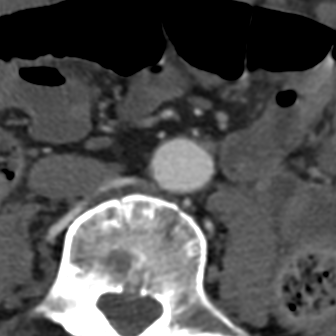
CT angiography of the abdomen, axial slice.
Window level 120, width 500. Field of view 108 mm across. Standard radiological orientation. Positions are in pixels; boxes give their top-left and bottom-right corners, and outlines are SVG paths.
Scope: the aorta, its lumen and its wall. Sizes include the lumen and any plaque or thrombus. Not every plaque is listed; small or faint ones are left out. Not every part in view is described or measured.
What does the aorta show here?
Abdominal aorta x1=153 y1=140 x2=212 y2=191: not aneurysmal, dissected or narrowed, 19 x 17 mm. Lumen: about 210 HU.